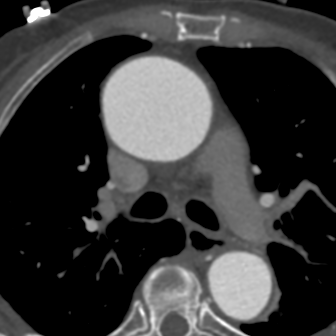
Transverse CT angiography image through the chest.
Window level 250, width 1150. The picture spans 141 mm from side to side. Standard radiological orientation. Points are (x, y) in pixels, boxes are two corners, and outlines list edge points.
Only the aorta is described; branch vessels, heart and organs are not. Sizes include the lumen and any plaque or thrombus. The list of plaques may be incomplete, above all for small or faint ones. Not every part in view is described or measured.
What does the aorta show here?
Ascending aorta: (103, 58)-(210, 160)
- finding: aneurysmal dilatation
- size: 46 x 43 mm
Descending thoracic aorta: (210, 252)-(271, 316)
- finding: no aneurysm, dissection or stenosis
- size: 28 x 26 mm